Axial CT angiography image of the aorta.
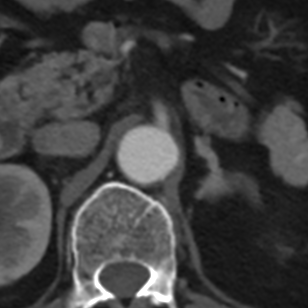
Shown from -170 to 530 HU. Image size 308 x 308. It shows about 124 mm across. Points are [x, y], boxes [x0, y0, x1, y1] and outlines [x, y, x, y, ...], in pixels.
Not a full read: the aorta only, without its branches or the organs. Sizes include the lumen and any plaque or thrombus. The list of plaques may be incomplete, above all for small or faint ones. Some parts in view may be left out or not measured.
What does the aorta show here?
[{"segment": "aorta", "location": "[119, 128, 175, 182]", "finding": "no aneurysm, dissection or stenosis", "size": "23 x 22 mm"}]